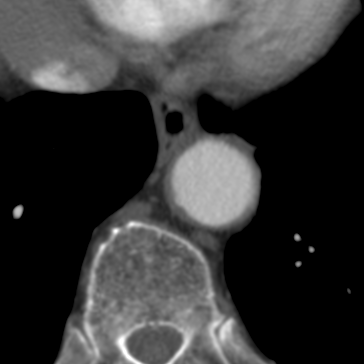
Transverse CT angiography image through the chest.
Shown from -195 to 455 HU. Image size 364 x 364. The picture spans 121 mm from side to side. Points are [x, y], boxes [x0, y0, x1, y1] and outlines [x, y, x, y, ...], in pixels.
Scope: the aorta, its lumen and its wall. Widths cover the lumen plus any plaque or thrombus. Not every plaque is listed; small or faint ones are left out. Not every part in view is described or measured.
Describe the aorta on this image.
Descending aorta: [165, 139, 253, 227]
- finding: no aneurysm, dissection or stenosis
- size: diameter about 30 mm
- lumen: outline [204, 141, 222, 143, 236, 151, 251, 172, 251, 196, 247, 204, 236, 217, 218, 225, 202, 223, 190, 215, 177, 202, 173, 186, 173, 170, 179, 158], near 260 HU
- non-calcified wall material: outline [192, 139, 197, 143, 183, 151, 172, 170, 172, 186, 176, 202, 197, 220, 196, 225, 184, 221, 165, 194, 167, 162], on the right side; outline [248, 203, 253, 204, 251, 214, 240, 225, 228, 227, 227, 222, 236, 218], on the left posterior side